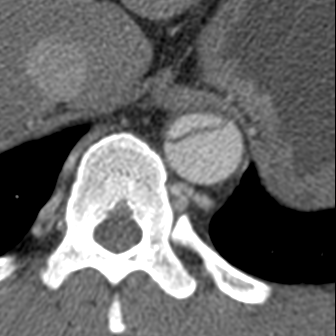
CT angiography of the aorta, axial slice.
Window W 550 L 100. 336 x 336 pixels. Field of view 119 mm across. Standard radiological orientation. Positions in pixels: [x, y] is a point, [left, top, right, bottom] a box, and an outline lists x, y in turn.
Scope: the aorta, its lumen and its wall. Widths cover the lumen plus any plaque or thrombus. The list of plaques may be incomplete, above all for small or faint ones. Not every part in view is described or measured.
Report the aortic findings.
Aorta: outline [191, 114, 212, 114, 231, 122, 240, 133, 237, 166, 218, 181, 191, 181, 166, 158, 168, 131, 181, 116]
- finding: dissection, with two lumens
- size: about 26 mm across
- true lumen: outline [191, 114, 212, 115, 215, 119, 170, 138, 168, 132, 173, 124, 182, 116], on the right anterior side, about 190 HU
- false lumen: outline [229, 122, 240, 133, 240, 157, 229, 174, 212, 183, 200, 183, 195, 176, 190, 180, 172, 166, 173, 159, 166, 156, 168, 143, 181, 143, 192, 134, 202, 135, 206, 131, 222, 129], about 200 HU